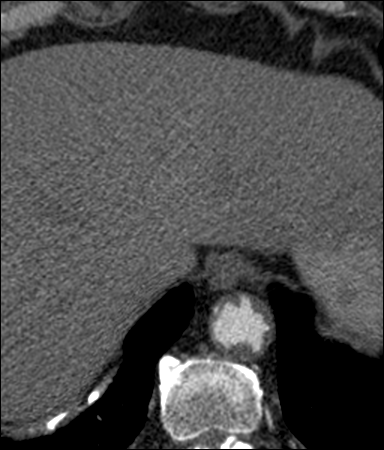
CT angiography of the aorta, axial slice.
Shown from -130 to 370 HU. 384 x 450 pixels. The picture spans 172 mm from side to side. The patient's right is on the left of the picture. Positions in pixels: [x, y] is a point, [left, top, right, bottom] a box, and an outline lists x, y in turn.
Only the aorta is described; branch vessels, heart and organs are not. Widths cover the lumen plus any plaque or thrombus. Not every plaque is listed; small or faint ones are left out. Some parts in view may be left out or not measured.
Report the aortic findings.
Aorta: [209, 293, 270, 356]
- finding: no aneurysm, dissection or stenosis
- size: 30 x 27 mm
- contrast-filled lumen: outline [242, 299, 248, 300, 252, 312, 260, 315, 261, 322, 265, 325, 257, 350, 254, 350, 246, 339, 225, 345, 216, 338, 215, 322, 221, 316, 225, 305, 229, 304, 239, 309], about 230 HU
- non-calcified plaque or thrombus: outline [244, 341, 257, 351, 255, 356, 237, 356, 228, 350, 229, 344], on the posterior side; outline [235, 293, 254, 294, 262, 299, 269, 309, 270, 323, 263, 322, 263, 317, 254, 312, 249, 300, 243, 296, 240, 306, 228, 302, 224, 305, 218, 304, 220, 299], on the anterior side; outline [263, 332, 270, 332, 270, 341, 266, 348, 260, 351], on the left posterior side